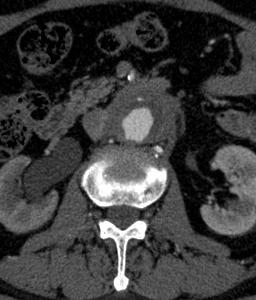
Transverse CT angiography image through the abdomen.
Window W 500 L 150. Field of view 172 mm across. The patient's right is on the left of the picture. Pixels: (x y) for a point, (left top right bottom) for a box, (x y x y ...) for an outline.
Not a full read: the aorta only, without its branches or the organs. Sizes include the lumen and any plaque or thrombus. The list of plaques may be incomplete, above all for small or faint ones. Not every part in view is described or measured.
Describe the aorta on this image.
Abdominal aorta: outline (138 98 152 102 160 109 162 115 161 127 158 134 148 142 126 143 118 135 119 119 124 111)
- finding: aneurysmal dilatation
- size: measuring 33 by 28 mm
- contrast-filled lumen: (137 124)
- non-calcified plaque or thrombus: (157 120), nearly circumferential